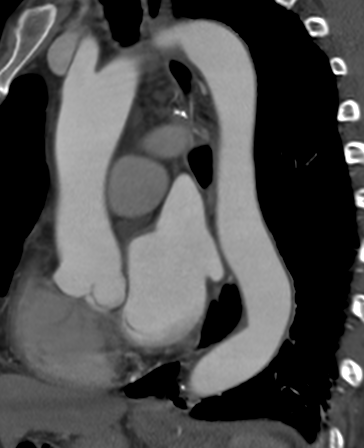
Oblique sagittal (candy-cane) CT angiogram reformat of the thoracic aorta.
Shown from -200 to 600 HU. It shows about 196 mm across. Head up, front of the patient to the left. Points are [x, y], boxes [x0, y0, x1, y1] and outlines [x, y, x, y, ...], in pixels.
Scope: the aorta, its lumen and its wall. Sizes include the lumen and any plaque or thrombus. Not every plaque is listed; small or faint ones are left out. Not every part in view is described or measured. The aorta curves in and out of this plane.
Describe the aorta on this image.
Ascending aorta [55, 59, 136, 241]: single lumen, without dissection or stenosis; this cut does not show the true width, greatest width here about 34 mm.
Aorta from the arch to the descending thoracic part outline [201, 21, 230, 32, 240, 42, 251, 68, 249, 156, 253, 198, 290, 291, 287, 319, 267, 361, 251, 376, 209, 394, 194, 389, 192, 375, 211, 351, 249, 326, 249, 310, 219, 235, 222, 124, 212, 90, 180, 41, 168, 45, 158, 42, 162, 32]: single lumen, without aneurysm or stenosis, greatest width here about 25 mm.